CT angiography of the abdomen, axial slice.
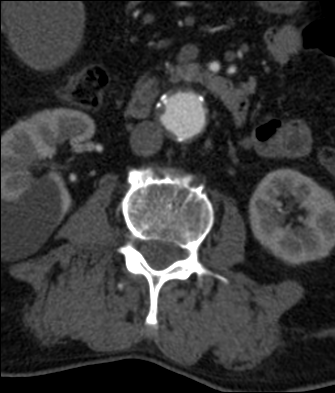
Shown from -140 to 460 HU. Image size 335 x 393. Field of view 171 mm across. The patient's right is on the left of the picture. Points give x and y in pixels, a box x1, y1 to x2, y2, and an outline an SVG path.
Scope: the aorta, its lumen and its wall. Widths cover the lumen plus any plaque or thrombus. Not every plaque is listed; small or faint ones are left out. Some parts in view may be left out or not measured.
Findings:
Abdominal aorta x1=157 y1=90 x2=207 y2=142: aneurysm, diameter about 27 mm. Patent lumen: outline M178 93H190L198 97L203 111L202 126L184 139L179 138L171 129H168L161 119L166 112V99Z, about 260 HU. Non-calcified wall material: outline M162 103L165 105V112L160 119L165 127L176 135L174 139L168 137L157 122V109Z, along the right wall, about 60 HU. Calcified plaque: (x=164, y=97), on the right anterior side.
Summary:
Aneurysm of the abdominal aorta. Calcified and non-calcified wall material.